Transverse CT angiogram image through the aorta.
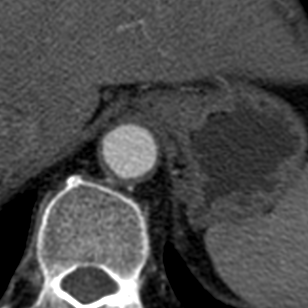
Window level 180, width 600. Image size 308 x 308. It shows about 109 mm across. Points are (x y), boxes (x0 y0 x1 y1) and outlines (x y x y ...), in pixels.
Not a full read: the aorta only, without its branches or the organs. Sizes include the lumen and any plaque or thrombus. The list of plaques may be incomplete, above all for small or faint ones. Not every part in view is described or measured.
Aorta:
Aorta outline (120 126 143 128 155 145 153 165 138 176 120 176 105 161 103 141): not aneurysmal, dissected or narrowed, measuring 19 by 18 mm.
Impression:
No aneurysm, dissection or stenosis here.